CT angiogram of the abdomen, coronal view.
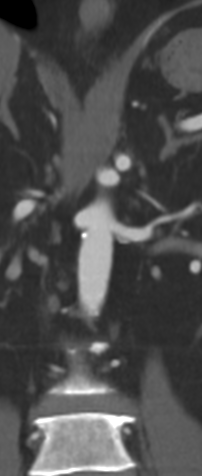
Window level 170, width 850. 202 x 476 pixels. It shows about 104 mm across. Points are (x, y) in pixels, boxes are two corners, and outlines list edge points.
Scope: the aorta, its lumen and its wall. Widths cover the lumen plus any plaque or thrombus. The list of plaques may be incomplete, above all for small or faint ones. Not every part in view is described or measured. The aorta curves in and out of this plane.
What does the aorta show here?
[{"segment": "abdominal aorta", "location": "outline (98, 200) (103, 200) (107, 205) (116, 225) (111, 233) (111, 256) (103, 300) (98, 304) (98, 315) (91, 315) (81, 299) (79, 290) (79, 254) (83, 243) (81, 236) (85, 230) (82, 225) (83, 211)", "finding": "not aneurysmal, dissected or narrowed", "size": "cut off-center by this plane", "wall calcification": "(84, 235)"}]